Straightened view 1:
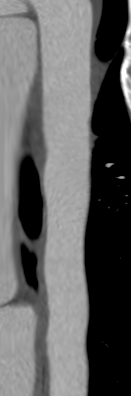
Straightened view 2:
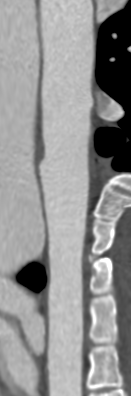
CT angiogram: the aorta straightened along its center line, two perpendicular views.
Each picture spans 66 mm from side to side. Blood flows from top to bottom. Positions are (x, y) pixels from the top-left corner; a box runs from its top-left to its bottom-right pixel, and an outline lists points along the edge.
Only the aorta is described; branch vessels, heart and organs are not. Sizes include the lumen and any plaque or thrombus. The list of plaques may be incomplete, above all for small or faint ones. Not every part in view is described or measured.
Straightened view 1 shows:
Aorta from the ascending part to the descending thoracic part (24, 0)-(91, 395): normal, greatest width here about 26 mm.
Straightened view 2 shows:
Aorta from the ascending part to the descending thoracic part (39, 0)-(93, 395): normal, greatest width here about 26 mm.
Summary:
Normal aorta here.